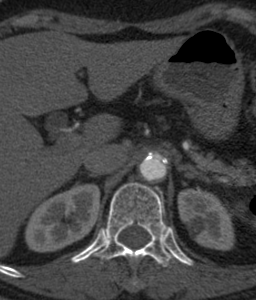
Transverse CT angiography image through the abdomen.
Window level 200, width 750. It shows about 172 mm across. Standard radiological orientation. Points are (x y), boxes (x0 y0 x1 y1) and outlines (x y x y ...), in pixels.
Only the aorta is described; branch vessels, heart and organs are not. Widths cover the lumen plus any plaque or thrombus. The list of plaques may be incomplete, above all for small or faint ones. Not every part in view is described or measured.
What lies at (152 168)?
Patent lumen of the abdominal aorta.
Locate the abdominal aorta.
Outline (149 154 158 155 164 160 164 174 162 176 147 178 141 172 141 164).
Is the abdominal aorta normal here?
Not aneurysmal, dissected or narrowed.
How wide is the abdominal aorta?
About 17 mm across.
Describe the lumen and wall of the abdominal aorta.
Patent lumen: near 320 HU. Calcified plaque: (149 157), on the right anterior side; (164 161), on the left anterior side.